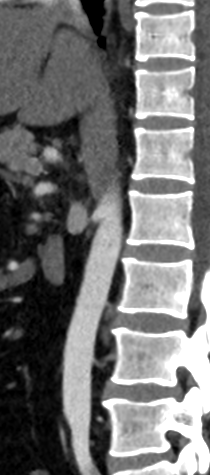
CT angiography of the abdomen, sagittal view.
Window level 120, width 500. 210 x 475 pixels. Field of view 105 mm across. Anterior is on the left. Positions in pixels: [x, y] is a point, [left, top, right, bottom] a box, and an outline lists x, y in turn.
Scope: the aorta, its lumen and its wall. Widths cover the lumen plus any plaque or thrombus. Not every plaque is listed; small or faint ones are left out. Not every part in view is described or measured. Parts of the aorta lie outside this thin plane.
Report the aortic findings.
Abdominal aorta outline [109, 194, 119, 195, 114, 199, 119, 201, 121, 237, 91, 346, 87, 425, 71, 425, 64, 407, 64, 370, 66, 368, 64, 354, 84, 285, 94, 239, 101, 225, 101, 221, 94, 214]: unremarkable, only partly in this plane.